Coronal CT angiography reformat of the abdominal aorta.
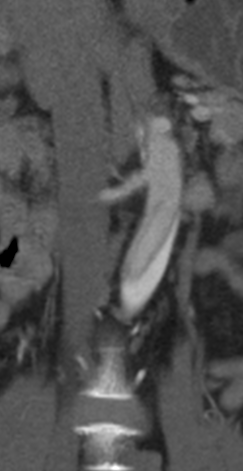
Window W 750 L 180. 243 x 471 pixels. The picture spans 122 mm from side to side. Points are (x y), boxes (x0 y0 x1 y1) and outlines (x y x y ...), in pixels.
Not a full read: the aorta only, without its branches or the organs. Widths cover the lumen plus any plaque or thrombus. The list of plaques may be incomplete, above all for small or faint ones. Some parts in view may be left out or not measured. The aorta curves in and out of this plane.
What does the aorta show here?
Aorta from the diaphragm to the abdominal part outline (151 117 162 118 159 129 178 153 179 216 158 283 141 306 128 311 121 294 122 271 147 215 149 196 147 184 133 181 133 175 145 169 141 148 146 144 140 140 147 138 136 132): part of a dissection that this cut does not show well, only partly in this plane. True lumen: outline (151 117 161 118 159 129 178 156 180 199 178 210 172 215 179 216 163 246 158 247 140 274 132 276 128 252 147 215 149 196 147 183 135 184 133 176 140 175 145 169 145 155 141 151 147 150 147 122), near 220 HU. False lumen: outline (173 226 176 227 175 236 171 251 168 253 167 264 158 283 141 306 135 311 128 311 121 294 122 281 128 275 132 277 140 275 144 268 149 266 148 262 159 251 159 248 164 246), near 330 HU.